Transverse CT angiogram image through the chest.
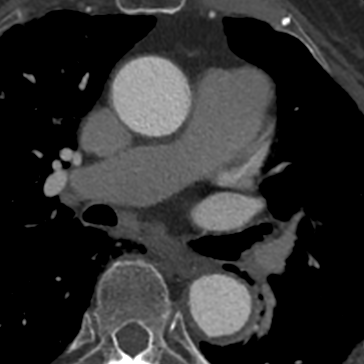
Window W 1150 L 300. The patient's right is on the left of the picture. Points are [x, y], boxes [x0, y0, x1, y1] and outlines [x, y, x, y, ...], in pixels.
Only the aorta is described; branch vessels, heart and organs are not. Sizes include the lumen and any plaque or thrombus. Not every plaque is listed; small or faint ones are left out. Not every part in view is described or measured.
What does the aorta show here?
Proximal ascending aorta outline [142, 57, 159, 57, 168, 61, 180, 71, 189, 89, 189, 105, 183, 120, 169, 133, 148, 135, 135, 131, 115, 109, 113, 84, 117, 74, 126, 65]: not aneurysmal, dissected or narrowed.
Descending thoracic aorta outline [212, 271, 227, 271, 239, 276, 253, 290, 258, 302, 258, 317, 253, 329, 245, 337, 232, 343, 216, 343, 203, 337, 192, 326, 186, 313, 186, 297, 190, 287, 200, 276]: not aneurysmal, dissected or narrowed. Lumen: [219, 305]. Non-calcified wall material: [238, 279], on the anterior side; [245, 330], on the left posterior side.